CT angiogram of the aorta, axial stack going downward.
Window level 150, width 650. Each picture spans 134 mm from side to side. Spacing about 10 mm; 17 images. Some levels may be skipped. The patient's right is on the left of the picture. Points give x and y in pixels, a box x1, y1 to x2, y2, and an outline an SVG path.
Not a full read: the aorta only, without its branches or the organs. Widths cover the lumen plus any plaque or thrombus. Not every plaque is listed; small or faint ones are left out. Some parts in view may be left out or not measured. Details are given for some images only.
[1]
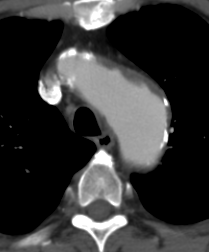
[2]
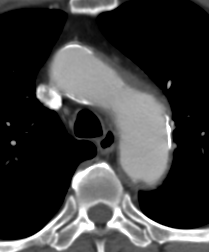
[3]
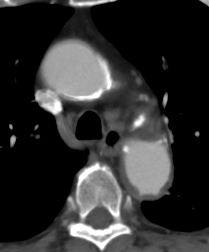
Image 2. Aortic arch outline M69 44L88 47L93 56L112 69L128 87L150 95L163 108L170 127L171 148L167 153V172L160 182L140 186L122 173L117 162L121 135L112 109L80 103L58 91L51 67L58 51Z: single lumen, without aneurysm or stenosis, seen along its length, about 32 mm in width. Non-calcified plaque or thrombus: (x=141, y=183). Wall calcification: (x=70, y=46); (x=168, y=128); (x=169, y=141).
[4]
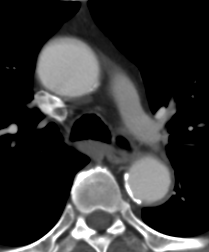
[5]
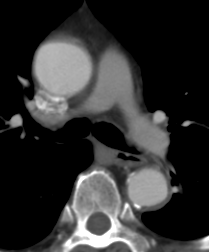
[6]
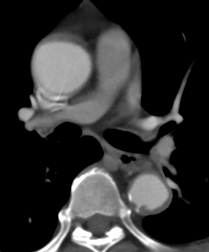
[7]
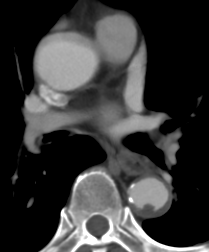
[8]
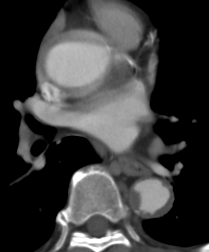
Image 5. Ascending aorta x1=35 y1=42 x2=90 y2=94: borderline in width, below aneurysm size; no dissection or stenosis, about 35 mm across. Descending thoracic aorta x1=125 y1=167 x2=170 y2=209: no aneurysm, dissection or stenosis, diameter about 29 mm. Lumen: (x=148, y=187). Non-calcified plaque or thrombus: (x=153, y=207), along the left posterior wall.
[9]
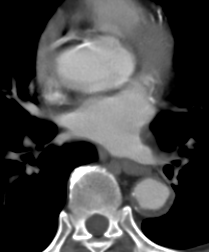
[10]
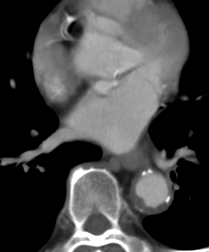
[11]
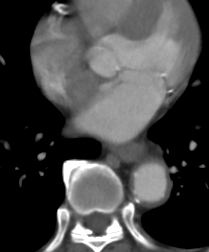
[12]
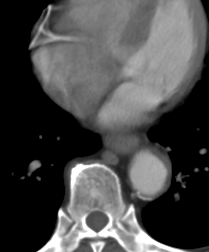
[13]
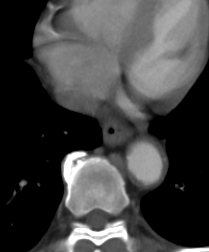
Image 10. Descending thoracic aorta x1=132 y1=169 x2=171 y2=212: not aneurysmal, dissected or narrowed, diameter about 27 mm. Lumen: (x=153, y=189). Non-calcified plaque or thrombus: (x=140, y=201), along the right posterior wall; (x=169, y=188), on the left side. Wall calcification: (x=144, y=172), on the anterior side; (x=168, y=198), along the left wall.
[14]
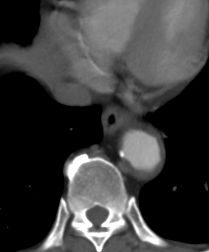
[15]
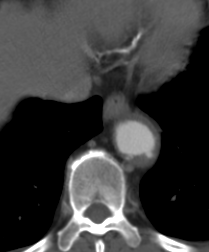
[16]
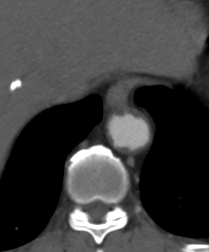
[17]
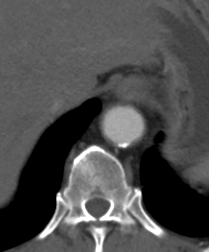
Image 14. Descending thoracic aorta x1=117 y1=128 x2=163 y2=175: single lumen, without aneurysm or stenosis, short axis about 29 mm (oblique cut). Lumen: (x=141, y=150). Non-calcified plaque or thrombus: (x=120, y=142), on the right anterior side; (x=146, y=172), on the left posterior side. Wall calcification: (x=122, y=154), along the right wall.
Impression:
Mild dilatation of the aortic arch and descending thoracic aorta, seen from images 1 to 17. Borderline calibre of the ascending aorta, seen from images 3 to 7. No dissection or stenosis on these images. Atherosclerosis, with calcified plaque and non-calcified plaque or thrombus.